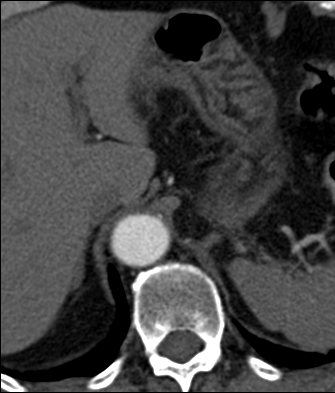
Transverse CT angiogram image through the aorta.
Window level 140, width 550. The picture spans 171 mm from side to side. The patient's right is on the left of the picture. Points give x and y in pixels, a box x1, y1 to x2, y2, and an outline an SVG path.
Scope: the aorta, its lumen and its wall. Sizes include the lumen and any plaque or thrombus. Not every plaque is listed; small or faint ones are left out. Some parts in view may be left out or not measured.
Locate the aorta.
Outline M130 215L157 216L167 230V248L158 258L148 264H128L114 252V229Z.
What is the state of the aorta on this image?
Single lumen, without aneurysm or stenosis.
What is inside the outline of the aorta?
Patent lumen: about 280 HU.
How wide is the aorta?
Diameter about 28 mm.